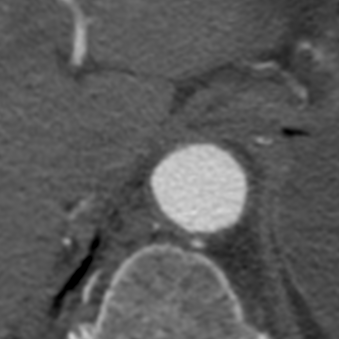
CT angiography of the aorta, axial slice.
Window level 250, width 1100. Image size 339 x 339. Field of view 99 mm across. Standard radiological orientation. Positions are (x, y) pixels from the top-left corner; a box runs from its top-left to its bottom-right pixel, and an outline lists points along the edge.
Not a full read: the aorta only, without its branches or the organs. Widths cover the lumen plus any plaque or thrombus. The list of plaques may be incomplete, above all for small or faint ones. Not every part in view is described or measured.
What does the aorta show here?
Aorta: (150, 144)-(246, 232)
- finding: wider than usual
- size: 28 x 26 mm